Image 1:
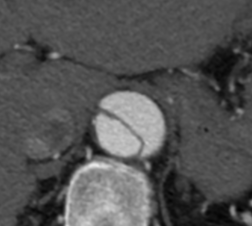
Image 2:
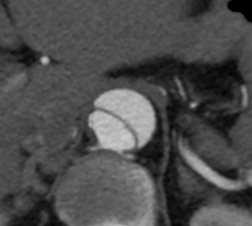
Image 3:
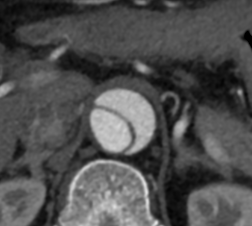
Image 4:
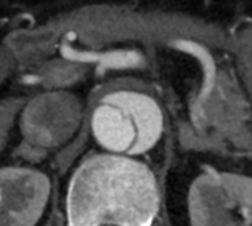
CT angiography of the aorta, axial stack going downward.
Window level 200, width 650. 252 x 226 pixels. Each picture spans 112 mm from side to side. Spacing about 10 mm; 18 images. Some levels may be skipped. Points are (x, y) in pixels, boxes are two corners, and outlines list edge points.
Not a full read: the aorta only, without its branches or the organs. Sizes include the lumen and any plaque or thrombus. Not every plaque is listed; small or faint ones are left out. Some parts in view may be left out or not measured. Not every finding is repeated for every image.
Image 2. Aorta (85, 90)-(154, 154): dissection, 30 x 29 mm. True lumen: (112, 133), on the right posterior side. False lumen: (134, 110), along the left anterior wall, near 330 HU.
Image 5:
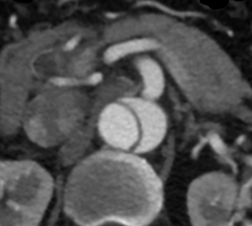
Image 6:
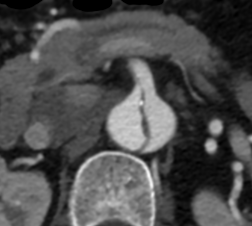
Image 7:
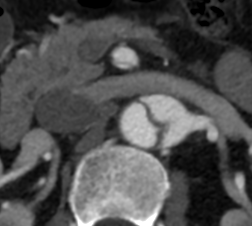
Image 5. Aorta (99, 98)-(164, 151): dissected, with a true and a false lumen, 30 x 24 mm. True lumen: (111, 115), along the right wall. False lumen: (152, 120), along the left wall, near 340 HU.
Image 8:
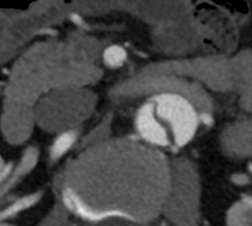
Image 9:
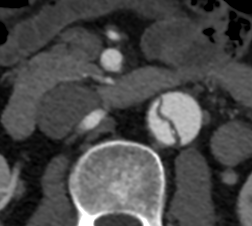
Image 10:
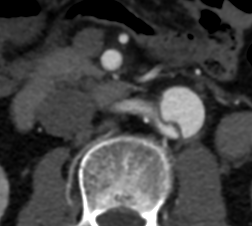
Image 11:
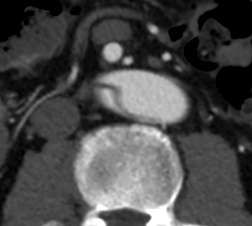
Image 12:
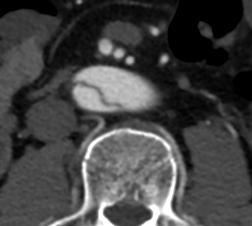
Image 10. Abdominal aorta (161, 87)-(204, 136): dissected, with a true and a false lumen, 23 x 20 mm. True lumen: (165, 129), on the right posterior side. False lumen: (187, 108), near 340 HU.
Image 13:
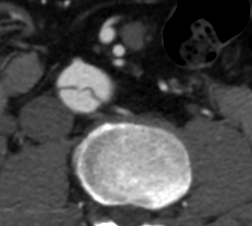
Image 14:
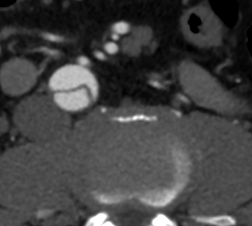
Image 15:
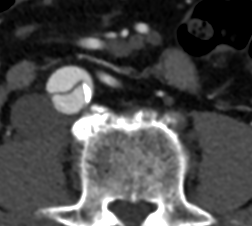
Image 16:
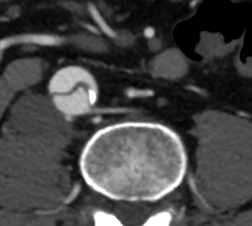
Image 13. Abdominal aorta (59, 64)-(110, 110): dissection, with two lumens, 23 x 21 mm. True lumen: (77, 100), on the right posterior side. False lumen: (81, 75), on the anterior side, about 350 HU.
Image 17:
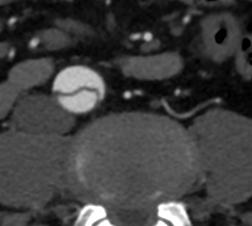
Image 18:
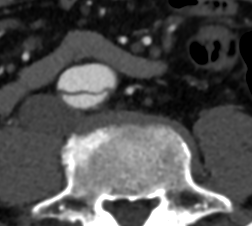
Image 17. Abdominal aorta (55, 67)-(101, 110): dissected, with a true and a false lumen, diameter about 20 mm. True lumen: (83, 101), along the posterior wall. False lumen: (72, 78), along the anterior wall, about 350 HU.
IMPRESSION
Dissection of the aorta, seen from images 1 to 18, widest on image 1 (short axis about 29 mm). Calcified plaque.